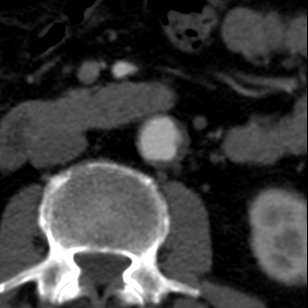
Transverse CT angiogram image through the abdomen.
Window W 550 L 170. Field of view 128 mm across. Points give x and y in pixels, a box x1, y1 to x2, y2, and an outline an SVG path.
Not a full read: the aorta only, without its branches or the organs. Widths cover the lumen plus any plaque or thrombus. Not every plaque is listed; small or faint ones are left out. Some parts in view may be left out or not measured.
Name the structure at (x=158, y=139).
Patent lumen of the abdominal aorta.
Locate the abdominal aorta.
Outline M154 115H171L177 118L189 133V149L174 166L154 167L137 150L138 130Z.
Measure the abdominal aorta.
22 x 22 mm.
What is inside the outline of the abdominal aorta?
Patent lumen: (x=158, y=139), near 250 HU. Non-calcified wall material: outline M171 115L186 127L189 149L174 166L154 167L140 156L144 154L146 159L168 160L175 154V141L179 135L169 119Z, on the left posterior side.
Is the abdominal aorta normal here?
Single lumen, without aneurysm or stenosis.